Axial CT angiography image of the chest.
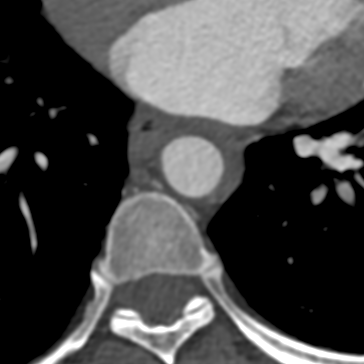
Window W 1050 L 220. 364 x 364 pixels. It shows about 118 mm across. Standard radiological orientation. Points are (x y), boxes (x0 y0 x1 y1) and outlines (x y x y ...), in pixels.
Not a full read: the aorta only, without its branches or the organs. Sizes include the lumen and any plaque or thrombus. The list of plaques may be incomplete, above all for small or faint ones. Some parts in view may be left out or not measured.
FINDINGS
Descending aorta outline (192 121 209 123 219 129 240 154 240 180 234 190 220 200 194 200 178 192 165 177 161 161 163 144 174 129): non-enhancing thickening of the wall, measuring 28 by 24 mm. Contrast-filled lumen: outline (185 135 209 142 222 157 224 169 218 183 211 192 201 196 178 192 163 171 163 148), on the right side, taking 60% of the vessel's area. Wall thickening: outline (192 121 209 123 219 129 240 154 240 180 234 190 220 200 202 202 200 197 211 193 223 175 221 153 209 141 192 134 169 138 174 129), along the left wall.
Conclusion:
Non-enhancing wall thickening of the descending aorta.